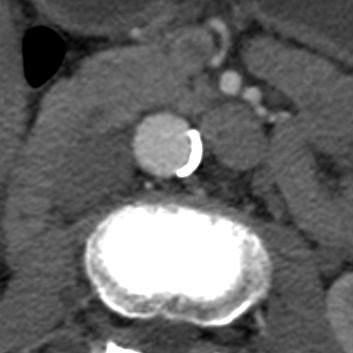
Transverse CT angiography image through the abdomen.
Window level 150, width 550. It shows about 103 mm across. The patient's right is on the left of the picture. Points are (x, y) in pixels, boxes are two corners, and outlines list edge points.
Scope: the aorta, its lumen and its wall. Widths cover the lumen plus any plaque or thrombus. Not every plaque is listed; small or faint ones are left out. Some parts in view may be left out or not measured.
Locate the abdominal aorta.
(134, 112)-(202, 176).
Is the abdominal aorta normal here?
No aneurysm, dissection or stenosis.
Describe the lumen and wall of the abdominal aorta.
Lumen: (158, 145), near 230 HU. Wall calcification: (195, 160), on the left posterior side.
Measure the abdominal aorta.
21 x 18 mm.